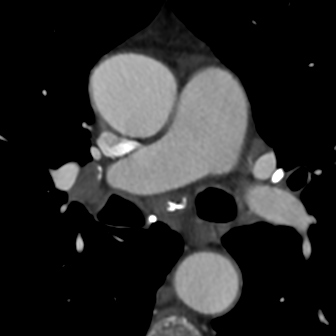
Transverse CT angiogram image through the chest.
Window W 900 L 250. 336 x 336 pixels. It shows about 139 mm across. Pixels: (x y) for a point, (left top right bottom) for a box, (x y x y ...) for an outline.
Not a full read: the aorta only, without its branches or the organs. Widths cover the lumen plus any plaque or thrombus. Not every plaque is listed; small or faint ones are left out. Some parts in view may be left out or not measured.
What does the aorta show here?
Ascending aorta (91 54 175 134): no aneurysm, dissection or stenosis, diameter about 34 mm.
Descending thoracic aorta (176 254 237 312): unremarkable, measuring 26 by 24 mm.